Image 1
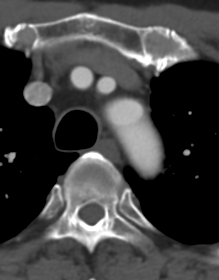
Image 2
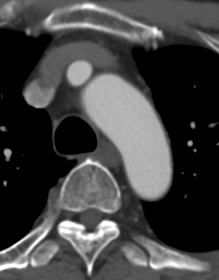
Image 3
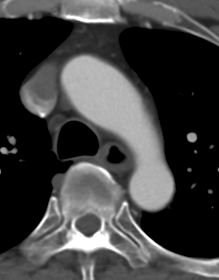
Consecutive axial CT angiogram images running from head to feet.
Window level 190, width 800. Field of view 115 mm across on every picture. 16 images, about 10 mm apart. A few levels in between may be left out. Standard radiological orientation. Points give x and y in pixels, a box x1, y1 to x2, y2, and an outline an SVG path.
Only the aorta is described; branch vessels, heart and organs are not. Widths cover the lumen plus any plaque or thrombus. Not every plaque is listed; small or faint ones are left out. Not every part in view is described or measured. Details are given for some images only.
Image 3. Aortic arch outline M83 55L92 56L112 66L138 93L144 111L156 134L162 161L172 178L171 196L160 208H143L132 198L130 181L136 170V160L135 154L127 142L113 131L85 117L71 103L65 92L61 83L62 70L70 60Z: not aneurysmal, dissected or narrowed, seen along its length, about 29 mm in width.
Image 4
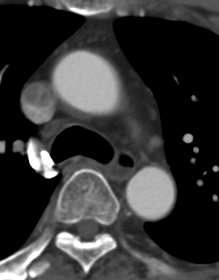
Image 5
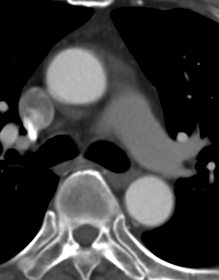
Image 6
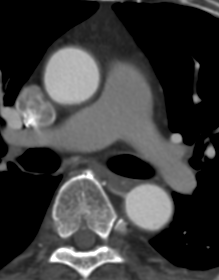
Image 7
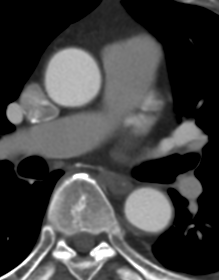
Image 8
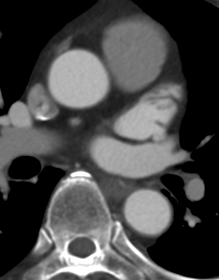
Image 7. Ascending aorta x1=44 y1=48 x2=101 y2=106: not aneurysmal, dissected or narrowed, measuring 31 by 30 mm. Descending thoracic aorta x1=125 y1=187 x2=171 y2=231: no aneurysm, dissection or stenosis, 26 x 23 mm.
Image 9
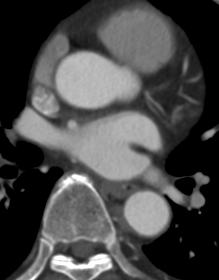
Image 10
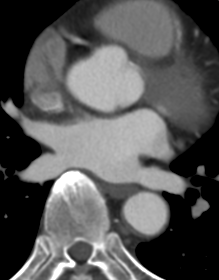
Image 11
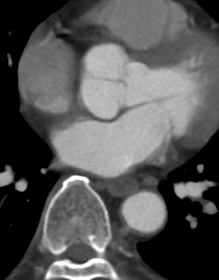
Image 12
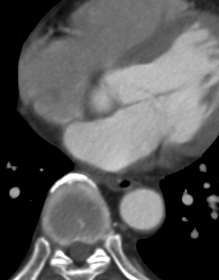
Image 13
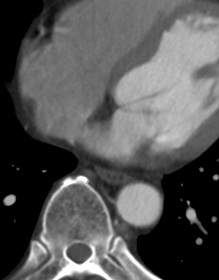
Image 13. Descending thoracic aorta x1=117 y1=183 x2=161 y2=224: no aneurysm, dissection or stenosis, measuring 24 by 22 mm.
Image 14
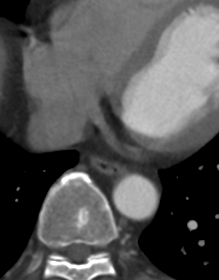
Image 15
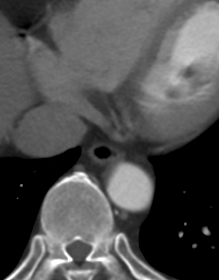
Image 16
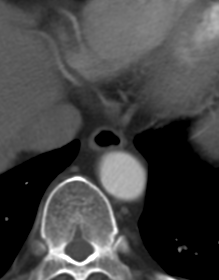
Image 15. Descending thoracic aorta x1=108 y1=163 x2=152 y2=209: single lumen, without aneurysm or stenosis, about 22 mm wide, cut at a slant.
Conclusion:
No aneurysm, dissection or stenosis on these images.